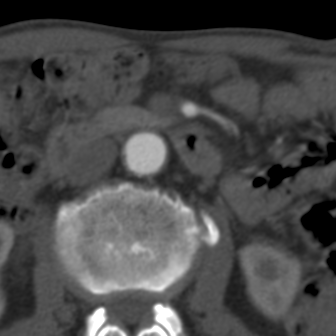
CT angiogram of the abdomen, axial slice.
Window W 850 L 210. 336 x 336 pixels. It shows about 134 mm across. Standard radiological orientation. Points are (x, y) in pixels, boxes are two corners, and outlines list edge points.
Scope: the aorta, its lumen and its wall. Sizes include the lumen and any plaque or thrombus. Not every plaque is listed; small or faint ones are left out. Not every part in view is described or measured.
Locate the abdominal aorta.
Outline (143, 128) (162, 131) (174, 148) (170, 167) (153, 179) (134, 175) (123, 159) (124, 143) (135, 131).
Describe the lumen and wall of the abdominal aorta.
Lumen: outline (141, 133) (155, 134) (165, 148) (164, 160) (157, 170) (146, 174) (130, 169) (126, 162) (126, 143) (135, 134). Non-calcified plaque or thrombus: (169, 155), along the left wall.
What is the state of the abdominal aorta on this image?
Single lumen, without aneurysm or stenosis.
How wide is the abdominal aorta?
21 x 20 mm.